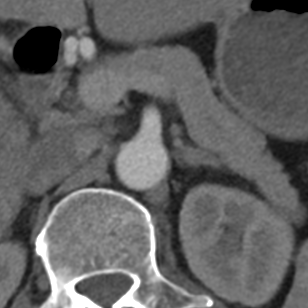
Axial CT angiography image of the abdomen.
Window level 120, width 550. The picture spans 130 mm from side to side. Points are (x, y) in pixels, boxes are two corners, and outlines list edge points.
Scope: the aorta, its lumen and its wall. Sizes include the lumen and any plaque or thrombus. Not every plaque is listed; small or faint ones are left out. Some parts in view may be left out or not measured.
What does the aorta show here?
Abdominal aorta (118, 133)-(165, 187): not aneurysmal, dissected or narrowed, measuring 24 by 20 mm.